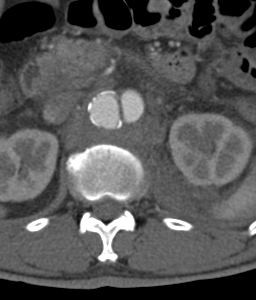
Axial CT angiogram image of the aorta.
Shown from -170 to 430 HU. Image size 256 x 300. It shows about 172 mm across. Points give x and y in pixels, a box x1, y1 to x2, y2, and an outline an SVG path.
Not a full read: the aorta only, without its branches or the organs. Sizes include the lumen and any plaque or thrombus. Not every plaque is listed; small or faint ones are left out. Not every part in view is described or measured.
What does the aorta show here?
Aorta x1=86 y1=89 x2=143 y2=134: dissected, with a true and a false lumen, 38 x 31 mm. True lumen: outline M126 91H133L136 93L143 105L142 112L137 119L133 121H126L124 118L121 97Z, on the left side, about 250 HU. False lumen: outline M105 93H112L117 104L118 117L116 118V123L111 128L98 125V121L92 117L89 111L92 107L93 100Z, on the right side, about 240 HU. Non-calcified wall material: outline M114 89L125 91L120 97L123 118L126 122L135 123L125 132L108 134L96 127L102 126L106 129H119L121 127L122 120L119 117L118 104L113 96L115 93Z, along the left posterior wall. Calcified plaque: (x=89, y=106), along the right wall.